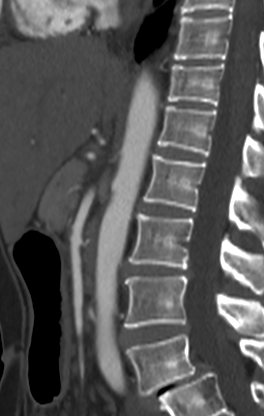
CT angiogram of the abdomen, sagittal view.
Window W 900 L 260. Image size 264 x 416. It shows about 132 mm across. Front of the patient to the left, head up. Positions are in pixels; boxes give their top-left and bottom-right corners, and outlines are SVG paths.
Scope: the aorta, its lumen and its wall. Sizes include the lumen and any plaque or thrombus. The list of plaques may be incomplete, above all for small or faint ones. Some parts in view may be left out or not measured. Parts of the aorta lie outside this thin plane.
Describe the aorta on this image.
Aorta from the diaphragm to the abdominal part outline M146 70L157 71L162 92L156 100L155 125L132 207L122 265L115 280L111 335L121 373H104L97 346V247L101 222L113 194L112 182L119 168L135 87Z: not aneurysmal, dissected or narrowed, only partly in this plane. Non-calcified plaque or thrombus: (x=154, y=76), about 50 HU.